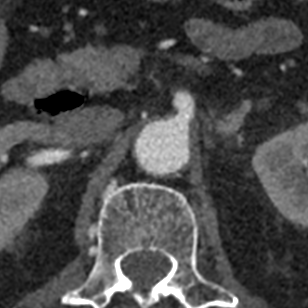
CT angiogram of the aorta, axial slice.
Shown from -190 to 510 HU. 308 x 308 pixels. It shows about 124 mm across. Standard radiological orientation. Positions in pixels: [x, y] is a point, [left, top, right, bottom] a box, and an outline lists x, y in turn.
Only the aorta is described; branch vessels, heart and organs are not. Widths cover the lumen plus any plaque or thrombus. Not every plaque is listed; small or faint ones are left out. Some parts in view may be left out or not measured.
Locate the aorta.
[135, 95, 193, 173].
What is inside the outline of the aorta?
Patent lumen: about 320 HU.
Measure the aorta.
About 20 mm wide, cut at a slant.
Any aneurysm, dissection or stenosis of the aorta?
Single lumen, without aneurysm or stenosis.